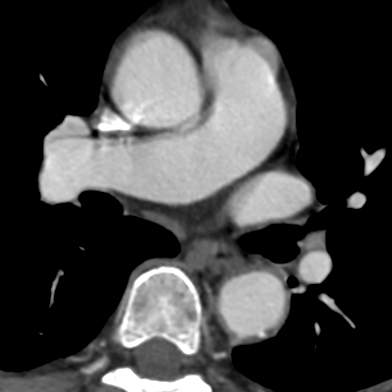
Transverse CT angiography image through the chest.
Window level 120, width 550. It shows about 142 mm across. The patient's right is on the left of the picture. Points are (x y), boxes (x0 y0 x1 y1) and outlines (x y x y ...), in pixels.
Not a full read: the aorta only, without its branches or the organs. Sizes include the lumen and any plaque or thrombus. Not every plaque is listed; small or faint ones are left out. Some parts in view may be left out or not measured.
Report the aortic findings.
Ascending aorta (114 35 198 126): single lumen, without aneurysm or stenosis, 34 x 30 mm.
Descending aorta (222 273 285 337): no aneurysm, dissection or stenosis, diameter about 24 mm.